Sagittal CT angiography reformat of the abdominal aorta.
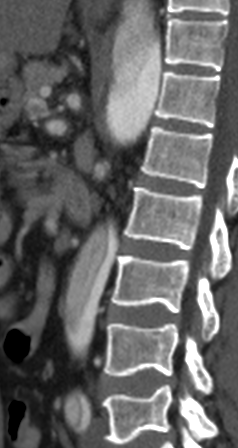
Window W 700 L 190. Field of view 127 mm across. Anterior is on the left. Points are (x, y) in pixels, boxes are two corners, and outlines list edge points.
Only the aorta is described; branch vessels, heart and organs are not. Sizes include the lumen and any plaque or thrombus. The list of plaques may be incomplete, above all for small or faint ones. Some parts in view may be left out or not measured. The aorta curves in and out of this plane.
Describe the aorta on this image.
Aorta from the descending thoracic part to the diaphragm (105, 0)-(162, 142): dissection, with two lumens, greatest width here about 26 mm. True lumen: outline (126, 0) (146, 0) (148, 15) (152, 19) (154, 38) (143, 43) (146, 45) (145, 48) (137, 49) (136, 58) (129, 58) (125, 63) (118, 62) (117, 73) (114, 74) (112, 70) (113, 47) (118, 28) (124, 22) (125, 14) (123, 12), about 230 HU. False lumen: (131, 110), near 370 HU.
Abdominal aorta outline (107, 226) (113, 226) (116, 231) (118, 244) (116, 256) (109, 268) (99, 297) (98, 311) (94, 318) (90, 340) (84, 351) (77, 354) (69, 342) (65, 328) (65, 294) (69, 272) (70, 268) (74, 266) (74, 258) (84, 248) (84, 242) (88, 242) (89, 237) (98, 228): dissection, with two lumens, greatest width here about 20 mm. True lumen: (86, 269). False lumen: (80, 334), near 310 HU.